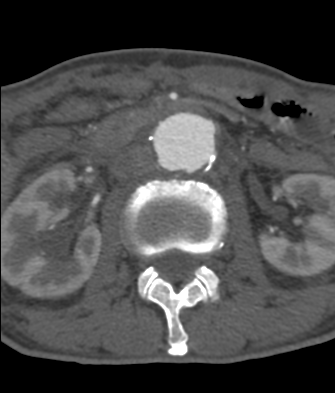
CT angiography of the abdomen, axial slice.
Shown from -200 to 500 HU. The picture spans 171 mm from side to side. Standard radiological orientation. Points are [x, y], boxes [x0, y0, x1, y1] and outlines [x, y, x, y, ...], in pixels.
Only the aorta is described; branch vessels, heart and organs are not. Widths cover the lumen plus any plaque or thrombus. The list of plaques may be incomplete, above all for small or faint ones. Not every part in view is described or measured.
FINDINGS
Abdominal aorta [151, 113, 219, 176]: aneurysmal dilatation, about 34 mm across. Contrast-filled lumen: about 320 HU. Non-calcified plaque or thrombus: [155, 158], on the right posterior side; outline [162, 168, 181, 169, 186, 173, 182, 176, 169, 176, 161, 170], on the posterior side; [217, 141], on the left side. Wall calcification: [151, 138], on the right side; [212, 158], on the left posterior side.
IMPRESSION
Aneurysm of the abdominal aorta. Calcified plaque and non-calcified plaque or thrombus.